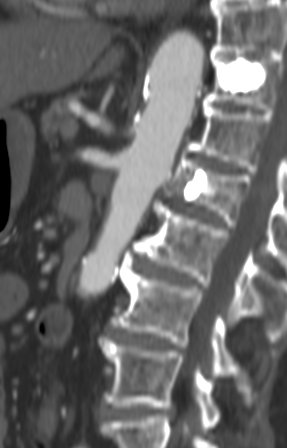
Sagittal CT angiogram reformat of the abdominal aorta.
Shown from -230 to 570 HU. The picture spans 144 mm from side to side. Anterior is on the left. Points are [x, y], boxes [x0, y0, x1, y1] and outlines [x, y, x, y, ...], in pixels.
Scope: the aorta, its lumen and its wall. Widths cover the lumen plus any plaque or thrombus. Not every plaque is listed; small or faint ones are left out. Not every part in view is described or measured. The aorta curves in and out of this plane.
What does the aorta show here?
Aorta from the diaphragm to the abdominal part outline [173, 34, 189, 34, 203, 53, 205, 79, 192, 125, 182, 131, 170, 176, 153, 190, 119, 251, 113, 282, 78, 293, 74, 272, 100, 241, 119, 176, 109, 155, 117, 157, 134, 141, 146, 72]: mildly dilated near the diaphragm, greatest width here about 29 mm. Non-calcified plaque or thrombus: [144, 105]; [197, 102]; [203, 75]. Calcified plaque: [116, 271]; [137, 118]; [145, 91].